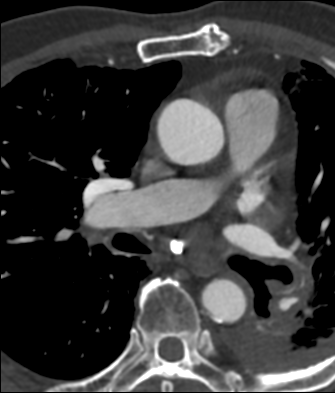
CT angiography of the chest, axial slice.
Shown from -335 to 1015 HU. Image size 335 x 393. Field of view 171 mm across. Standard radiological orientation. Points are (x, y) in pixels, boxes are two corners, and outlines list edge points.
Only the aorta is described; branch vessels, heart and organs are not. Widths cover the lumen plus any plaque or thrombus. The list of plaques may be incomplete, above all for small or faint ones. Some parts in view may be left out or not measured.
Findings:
Proximal ascending aorta outline (177, 100) (197, 102) (207, 107) (218, 118) (222, 126) (223, 143) (219, 151) (210, 159) (193, 164) (182, 164) (172, 160) (162, 148) (157, 131) (159, 119) (164, 109): not aneurysmal, dissected or narrowed, diameter about 34 mm. Contrast-filled lumen: about 650 HU.
Descending thoracic aorta outline (214, 280) (229, 280) (240, 288) (244, 296) (244, 311) (232, 323) (217, 323) (207, 316) (207, 308) (203, 304) (203, 292): not aneurysmal, dissected or narrowed, about 22 mm across. Wall calcification: (219, 320), on the right posterior side.
Conclusion:
No aneurysm, dissection or stenosis here. Atherosclerosis, with aortic wall calcification.